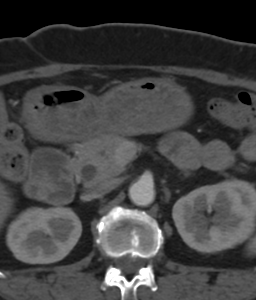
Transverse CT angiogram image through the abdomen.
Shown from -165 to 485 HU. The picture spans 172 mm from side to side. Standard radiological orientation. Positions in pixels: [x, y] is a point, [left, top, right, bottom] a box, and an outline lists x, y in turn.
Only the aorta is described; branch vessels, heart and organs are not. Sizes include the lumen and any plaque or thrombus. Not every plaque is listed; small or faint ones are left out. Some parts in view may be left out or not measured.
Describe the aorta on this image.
Abdominal aorta: [131, 181, 152, 204]
- finding: no aneurysm, dissection or stenosis
- size: measuring 16 by 15 mm